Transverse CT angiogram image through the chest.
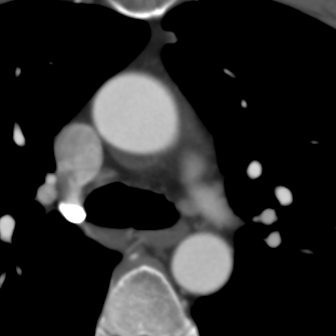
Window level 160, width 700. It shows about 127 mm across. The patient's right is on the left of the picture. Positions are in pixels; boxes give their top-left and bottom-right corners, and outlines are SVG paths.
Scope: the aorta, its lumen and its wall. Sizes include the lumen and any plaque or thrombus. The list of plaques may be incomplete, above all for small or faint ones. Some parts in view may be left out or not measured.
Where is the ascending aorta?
x1=93 y1=74 x2=177 y2=153.
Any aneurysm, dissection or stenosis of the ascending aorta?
Single lumen, without aneurysm or stenosis.
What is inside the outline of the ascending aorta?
Contrast-filled lumen: near 340 HU.
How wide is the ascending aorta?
Measuring 33 by 29 mm.
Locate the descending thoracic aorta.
x1=173 y1=234 x2=230 y2=291.
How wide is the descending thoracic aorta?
Measuring 23 by 21 mm.
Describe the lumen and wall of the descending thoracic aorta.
Contrast-filled lumen: about 310 HU.
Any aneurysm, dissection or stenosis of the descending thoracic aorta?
Unremarkable.